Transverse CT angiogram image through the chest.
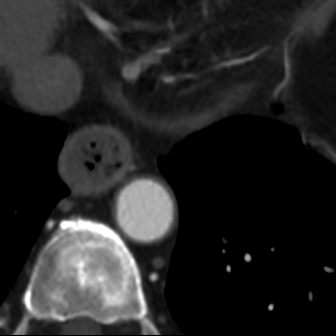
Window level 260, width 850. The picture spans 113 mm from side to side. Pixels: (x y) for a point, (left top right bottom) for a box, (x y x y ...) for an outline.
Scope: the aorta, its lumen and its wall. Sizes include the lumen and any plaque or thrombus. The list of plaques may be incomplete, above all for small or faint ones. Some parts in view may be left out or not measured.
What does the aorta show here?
[{"segment": "descending aorta", "location": "(118 181 170 240)", "finding": "not aneurysmal, dissected or narrowed", "size": "20 x 18 mm"}]